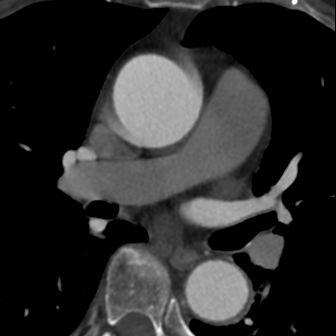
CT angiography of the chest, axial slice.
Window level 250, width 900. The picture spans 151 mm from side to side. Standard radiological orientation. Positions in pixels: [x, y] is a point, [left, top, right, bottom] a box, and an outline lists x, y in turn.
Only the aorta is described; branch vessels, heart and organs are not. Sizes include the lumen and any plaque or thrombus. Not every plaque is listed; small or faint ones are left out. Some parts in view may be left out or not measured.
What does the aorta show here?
Ascending aorta: [113, 55, 200, 147]
- finding: mild dilatation
- size: diameter about 40 mm
Descending thoracic aorta: [187, 262, 247, 319]
- finding: single lumen, without aneurysm or stenosis
- size: measuring 28 by 26 mm